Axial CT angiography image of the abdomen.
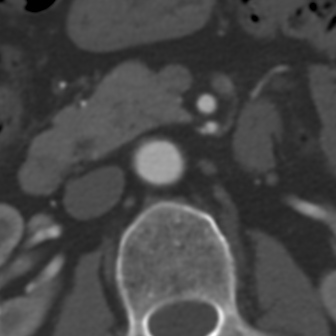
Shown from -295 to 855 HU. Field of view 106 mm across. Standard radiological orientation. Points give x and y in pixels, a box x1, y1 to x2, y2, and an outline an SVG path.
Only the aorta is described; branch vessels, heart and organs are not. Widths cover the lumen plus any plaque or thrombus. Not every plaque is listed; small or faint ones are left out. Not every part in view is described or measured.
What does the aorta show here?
Abdominal aorta: x1=137 y1=141 x2=181 y2=183
- finding: single lumen, without aneurysm or stenosis
- size: diameter about 14 mm